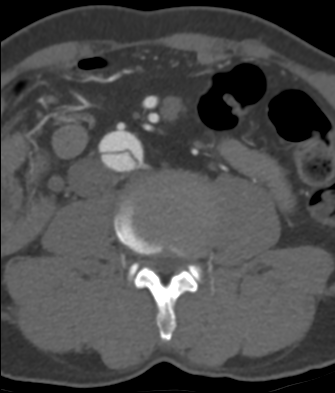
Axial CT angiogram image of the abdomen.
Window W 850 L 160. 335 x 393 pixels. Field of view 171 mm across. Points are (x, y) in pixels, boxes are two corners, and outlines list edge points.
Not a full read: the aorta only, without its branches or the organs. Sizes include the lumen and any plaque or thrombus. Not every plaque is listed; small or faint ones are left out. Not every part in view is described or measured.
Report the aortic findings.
Abdominal aorta (101, 131)-(142, 169): dissection, measuring 23 by 20 mm. True lumen: outline (121, 153) (133, 160) (133, 168) (115, 169) (102, 159) (103, 155) (115, 155) (117, 158), on the posterior side, about 330 HU. False lumen: (118, 141), on the anterior side, near 350 HU.